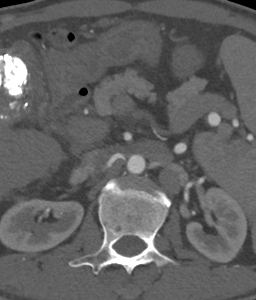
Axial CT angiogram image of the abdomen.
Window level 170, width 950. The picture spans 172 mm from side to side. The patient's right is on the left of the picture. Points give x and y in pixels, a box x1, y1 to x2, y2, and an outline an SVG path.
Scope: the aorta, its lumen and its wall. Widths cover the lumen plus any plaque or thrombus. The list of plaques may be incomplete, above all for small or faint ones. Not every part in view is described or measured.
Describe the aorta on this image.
Abdominal aorta outline M133 156H139L143 160V168L139 172L131 171L128 167V162Z: normal, diameter about 11 mm.